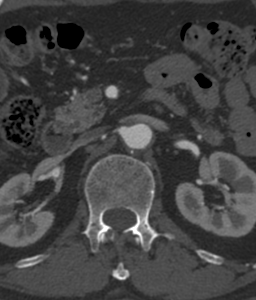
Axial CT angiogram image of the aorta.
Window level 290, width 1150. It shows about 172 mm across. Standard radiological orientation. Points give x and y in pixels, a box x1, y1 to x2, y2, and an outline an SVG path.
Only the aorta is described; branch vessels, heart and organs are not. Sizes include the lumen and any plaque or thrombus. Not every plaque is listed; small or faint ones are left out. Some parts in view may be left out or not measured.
Findings:
Aorta x1=122 y1=124 x2=151 y2=148: no aneurysm, dissection or stenosis, measuring 20 by 17 mm.
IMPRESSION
No aneurysm, dissection or stenosis here.